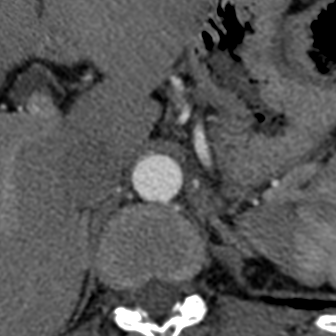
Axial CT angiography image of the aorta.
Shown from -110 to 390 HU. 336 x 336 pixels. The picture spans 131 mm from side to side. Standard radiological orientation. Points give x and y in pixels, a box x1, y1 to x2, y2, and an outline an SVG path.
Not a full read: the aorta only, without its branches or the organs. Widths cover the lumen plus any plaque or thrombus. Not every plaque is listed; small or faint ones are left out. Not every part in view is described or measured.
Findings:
Aorta x1=132 y1=154 x2=181 y2=203: not aneurysmal, dissected or narrowed, diameter about 20 mm. Lumen: about 250 HU.
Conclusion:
No aneurysm, dissection or stenosis here.